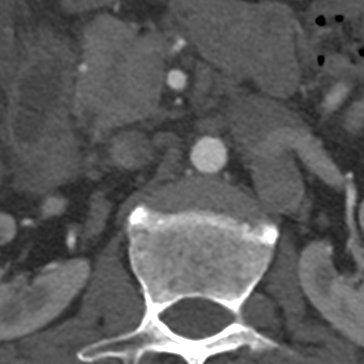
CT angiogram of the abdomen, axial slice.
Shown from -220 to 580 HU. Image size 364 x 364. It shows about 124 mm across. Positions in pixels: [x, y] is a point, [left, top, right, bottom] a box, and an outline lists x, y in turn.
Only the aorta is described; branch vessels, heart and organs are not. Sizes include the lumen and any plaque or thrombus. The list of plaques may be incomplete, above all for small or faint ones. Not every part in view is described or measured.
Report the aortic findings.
Abdominal aorta outline [200, 138, 217, 138, 223, 144, 225, 164, 217, 172, 201, 172, 193, 164, 191, 151]: not aneurysmal, dissected or narrowed, 12 x 12 mm.